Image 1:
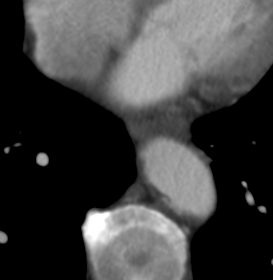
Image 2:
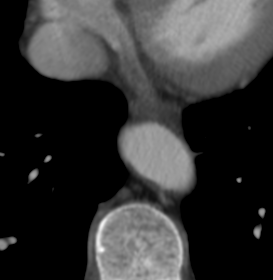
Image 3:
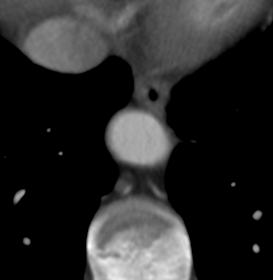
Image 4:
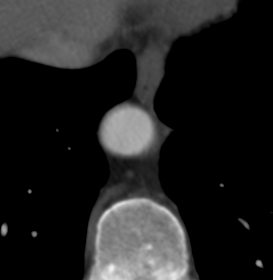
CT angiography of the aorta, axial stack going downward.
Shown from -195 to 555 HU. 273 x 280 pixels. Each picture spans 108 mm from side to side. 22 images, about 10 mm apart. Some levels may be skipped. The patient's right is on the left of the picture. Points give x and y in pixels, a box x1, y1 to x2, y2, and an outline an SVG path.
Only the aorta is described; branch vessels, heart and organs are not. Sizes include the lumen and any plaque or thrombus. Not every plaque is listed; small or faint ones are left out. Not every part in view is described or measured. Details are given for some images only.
Image 1. Descending thoracic aorta outline M152 140L176 143L188 150L207 171L208 181L215 194V208L205 220L186 222L177 218L159 205L143 184L138 169V154Z: not aneurysmal, dissected or narrowed, about 23 mm wide, cut at a slant. Contrast-filled lumen: (x=179, y=175). Non-calcified wall material: (x=162, y=199), along the right posterior wall.
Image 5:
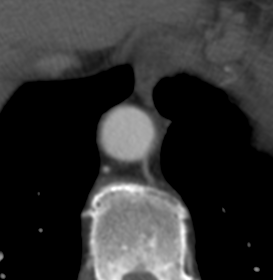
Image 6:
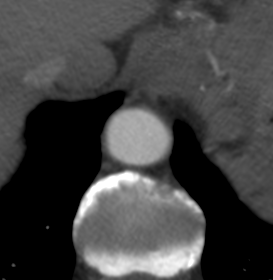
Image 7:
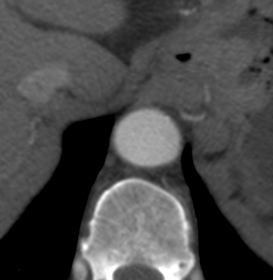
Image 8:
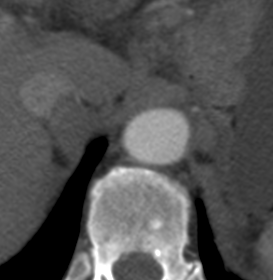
Image 8. Aorta outline M153 110L174 111L183 118L186 125L183 151L165 163L142 161L125 146V133L130 123L142 113Z: no aneurysm, dissection or stenosis, 25 x 21 mm.
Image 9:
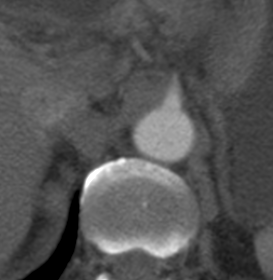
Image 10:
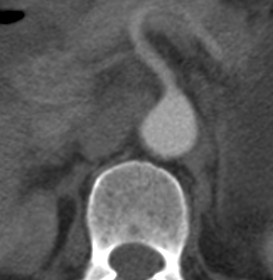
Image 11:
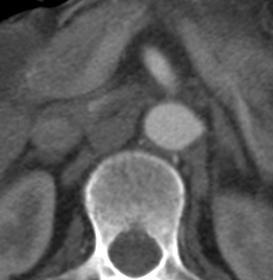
Image 11. Aorta outline M162 105L181 106L191 115L196 126V136L191 141L181 147H165L147 134L148 115Z: not aneurysmal, dissected or narrowed, 20 x 17 mm.
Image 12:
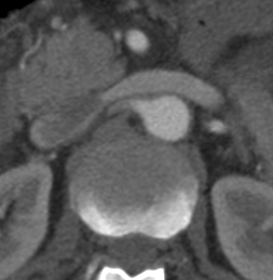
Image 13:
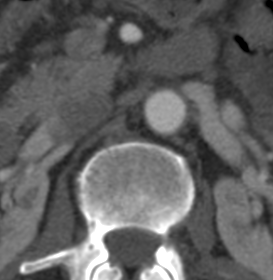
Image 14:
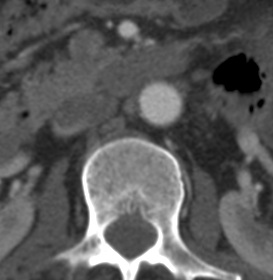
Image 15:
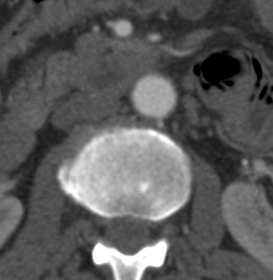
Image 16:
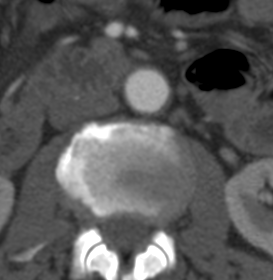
Image 13. Abdominal aorta outline M157 93H173L183 103L180 123L170 131H159L148 120L147 103Z: no aneurysm, dissection or stenosis, about 15 mm across.
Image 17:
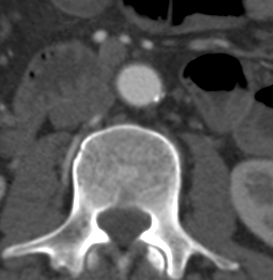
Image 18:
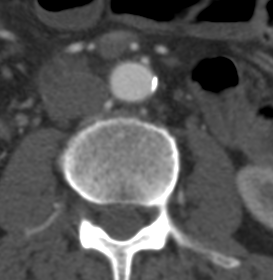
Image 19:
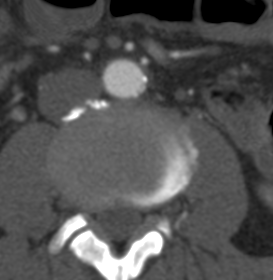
Image 18. Abdominal aorta outline M122 64H140L156 74L158 88L149 98L128 100L113 92L111 76Z: not aneurysmal, dissected or narrowed, about 15 mm wide, cut at a slant. Contrast-filled lumen: (x=130, y=81). Wall calcification: (x=154, y=81), on the left side.
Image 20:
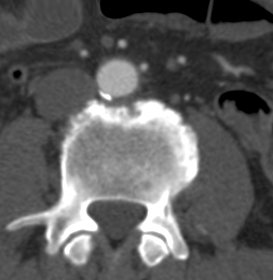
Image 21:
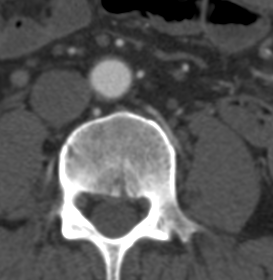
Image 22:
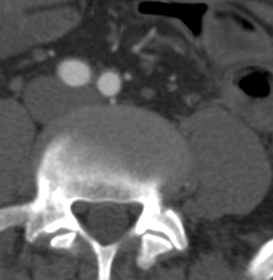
Image 21. Abdominal aorta outline M105 61L120 62L129 71V83L119 95H105L91 81L93 71Z: single lumen, without aneurysm or stenosis, diameter about 15 mm.
IMPRESSION
No aneurysm, dissection or stenosis on these images. Atherosclerosis, with calcified and non-calcified wall material.